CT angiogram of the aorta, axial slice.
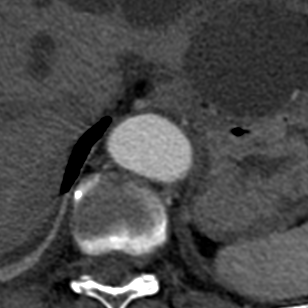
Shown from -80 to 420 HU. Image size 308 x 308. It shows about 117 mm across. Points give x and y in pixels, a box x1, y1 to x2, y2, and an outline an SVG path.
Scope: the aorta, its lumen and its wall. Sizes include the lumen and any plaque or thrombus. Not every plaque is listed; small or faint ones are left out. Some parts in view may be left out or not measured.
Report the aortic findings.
Aorta outline M141 114L164 117L188 139L191 165L182 178L174 181L153 180L120 165L110 155V133L127 117Z: no aneurysm, dissection or stenosis, about 24 mm wide, cut at a slant. Lumen: about 250 HU.